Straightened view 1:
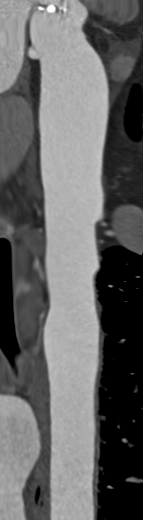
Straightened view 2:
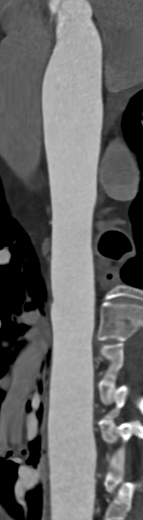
Straightened (curved planar) CT angiography reformats of the aorta in two planes at right angles.
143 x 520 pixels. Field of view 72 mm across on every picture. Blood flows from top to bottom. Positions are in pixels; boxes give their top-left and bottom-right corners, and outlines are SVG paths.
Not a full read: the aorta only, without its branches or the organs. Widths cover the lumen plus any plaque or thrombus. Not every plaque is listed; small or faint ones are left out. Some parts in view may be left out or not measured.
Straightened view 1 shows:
Aorta from the ascending part to the descending thoracic part x1=24 y1=0 x2=109 y2=519: borderline in width in the ascending part, below aneurysm size; no dissection or stenosis, greatest width here about 35 mm.
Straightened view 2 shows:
Aorta from the ascending part to the descending thoracic part x1=41 y1=0 x2=103 y2=519: no aneurysm, dissection or stenosis, up to about 30 mm wide on this picture.
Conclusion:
Borderline calibre of the ascending aorta.